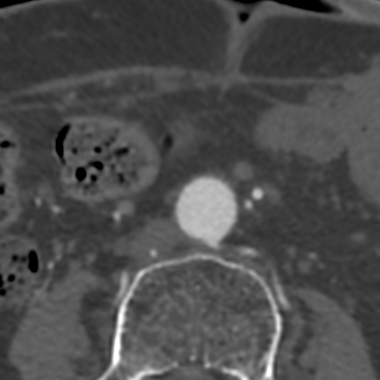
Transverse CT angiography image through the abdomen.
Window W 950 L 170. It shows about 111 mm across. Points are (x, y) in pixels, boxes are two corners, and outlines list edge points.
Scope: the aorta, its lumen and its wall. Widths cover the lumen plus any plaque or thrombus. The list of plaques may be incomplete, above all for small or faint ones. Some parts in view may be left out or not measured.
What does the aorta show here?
[{"segment": "abdominal aorta", "location": "outline (200, 178) (223, 183) (235, 202) (232, 223) (216, 239) (190, 235) (178, 220) (178, 200) (183, 190)", "finding": "no aneurysm, dissection or stenosis", "size": "18 x 17 mm"}]